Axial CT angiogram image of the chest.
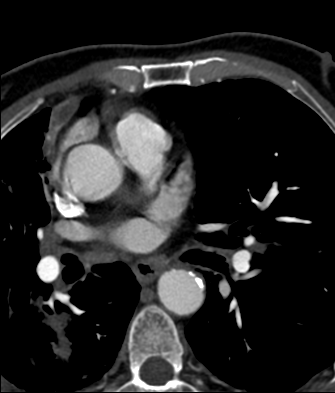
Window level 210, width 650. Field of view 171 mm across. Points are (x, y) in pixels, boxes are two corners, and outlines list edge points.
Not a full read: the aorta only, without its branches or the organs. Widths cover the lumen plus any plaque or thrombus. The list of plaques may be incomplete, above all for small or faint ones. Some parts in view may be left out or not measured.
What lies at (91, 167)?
Contrast-filled lumen of the ascending aorta.
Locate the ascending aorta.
Outline (84, 144) (99, 145) (114, 156) (120, 174) (120, 183) (115, 189) (84, 189) (73, 192) (66, 192) (63, 189) (63, 172) (69, 152).
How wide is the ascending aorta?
About 25 mm wide, cut at a slant.
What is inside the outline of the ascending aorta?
Contrast-filled lumen: about 350 HU.
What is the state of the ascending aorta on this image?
Not aneurysmal, dissected or narrowed.
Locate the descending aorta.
Outline (178, 267) (195, 272) (205, 286) (201, 303) (192, 312) (175, 313) (167, 309) (160, 299) (160, 276) (165, 271).
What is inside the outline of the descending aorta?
Contrast-filled lumen: about 340 HU. Calcified plaque: (190, 273), on the left anterior side; (199, 281), on the left anterior side.
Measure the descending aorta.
25 x 24 mm.
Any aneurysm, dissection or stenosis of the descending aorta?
Not aneurysmal, dissected or narrowed.